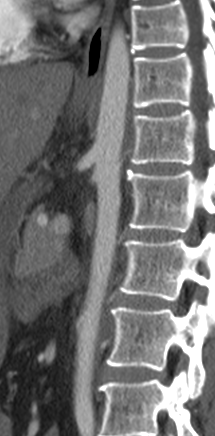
CT angiography of the abdomen, sagittal view.
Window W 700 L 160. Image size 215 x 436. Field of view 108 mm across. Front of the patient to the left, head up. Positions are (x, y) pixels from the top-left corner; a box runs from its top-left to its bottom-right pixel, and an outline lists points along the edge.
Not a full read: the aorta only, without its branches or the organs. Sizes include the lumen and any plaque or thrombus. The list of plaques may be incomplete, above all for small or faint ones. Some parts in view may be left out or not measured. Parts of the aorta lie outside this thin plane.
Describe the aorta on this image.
Aorta from the diaphragm to the abdominal part outline (115, 30) (122, 30) (126, 36) (124, 42) (130, 70) (120, 147) (118, 228) (92, 356) (92, 417) (76, 417) (73, 406) (77, 344) (91, 280) (97, 219) (97, 186) (91, 179) (93, 168) (88, 165) (85, 154) (95, 142) (109, 44): not aneurysmal, dissected or narrowed, greatest width here about 16 mm.